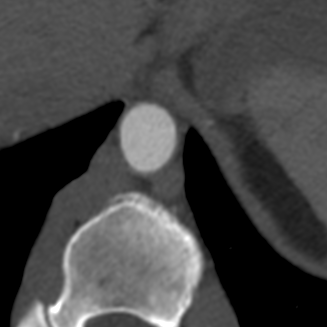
CT angiogram of the aorta, axial slice.
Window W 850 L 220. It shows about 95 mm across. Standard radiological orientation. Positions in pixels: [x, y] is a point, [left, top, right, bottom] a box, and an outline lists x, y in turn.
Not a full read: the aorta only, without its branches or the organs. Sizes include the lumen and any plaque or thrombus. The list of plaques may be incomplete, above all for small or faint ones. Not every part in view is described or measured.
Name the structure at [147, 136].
Contrast-filled lumen of the aorta.
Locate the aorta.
Outline [143, 104, 161, 109, 173, 123, 171, 153, 164, 163, 150, 170, 138, 170, 121, 146, 121, 126, 126, 116].
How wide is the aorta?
Short axis about 15 mm (oblique cut).
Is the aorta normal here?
Unremarkable.
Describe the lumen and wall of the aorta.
Contrast-filled lumen: near 350 HU.